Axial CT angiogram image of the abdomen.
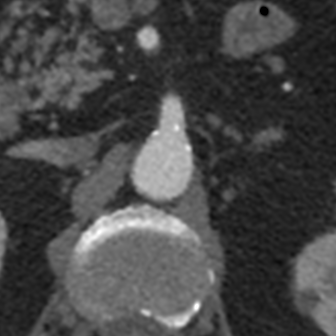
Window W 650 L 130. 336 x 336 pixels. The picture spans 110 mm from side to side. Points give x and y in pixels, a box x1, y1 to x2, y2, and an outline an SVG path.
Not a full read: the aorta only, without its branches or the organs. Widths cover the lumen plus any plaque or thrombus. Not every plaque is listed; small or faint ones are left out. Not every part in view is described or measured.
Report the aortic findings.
Abdominal aorta x1=133 y1=130 x2=194 y2=199: single lumen, without aneurysm or stenosis, about 19 mm wide, cut at a slant. Contrast-filled lumen: near 260 HU.